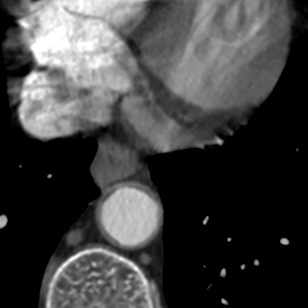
Axial CT angiography image of the chest.
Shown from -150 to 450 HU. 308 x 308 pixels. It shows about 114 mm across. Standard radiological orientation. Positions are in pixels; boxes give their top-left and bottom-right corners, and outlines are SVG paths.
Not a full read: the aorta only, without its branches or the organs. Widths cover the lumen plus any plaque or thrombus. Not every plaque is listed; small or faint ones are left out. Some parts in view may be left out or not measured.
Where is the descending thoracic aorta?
x1=100 y1=183 x2=162 y2=245.
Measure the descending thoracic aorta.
23 x 23 mm.
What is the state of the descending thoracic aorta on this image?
No aneurysm, dissection or stenosis.
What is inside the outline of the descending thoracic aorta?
Contrast-filled lumen: (x=130, y=215), about 300 HU. Non-calcified wall material: (x=159, y=213), on the left side.